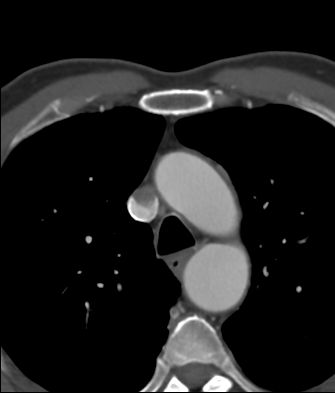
Transverse CT angiogram image through the chest.
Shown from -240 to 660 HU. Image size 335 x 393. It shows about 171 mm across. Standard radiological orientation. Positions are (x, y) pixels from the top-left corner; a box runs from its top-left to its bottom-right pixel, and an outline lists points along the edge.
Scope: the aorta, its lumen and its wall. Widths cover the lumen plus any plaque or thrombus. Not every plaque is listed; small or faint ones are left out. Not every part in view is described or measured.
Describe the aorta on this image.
Ascending aorta outline (171, 153) (186, 153) (197, 157) (205, 162) (226, 185) (235, 209) (235, 225) (231, 231) (225, 233) (207, 231) (197, 226) (164, 198) (157, 187) (156, 170) (162, 159): not aneurysmal, dissected or narrowed, cut lengthwise, about 28 mm wide.
Descending aorta outline (209, 244) (238, 248) (244, 254) (247, 265) (247, 278) (243, 292) (234, 304) (223, 309) (207, 309) (195, 303) (190, 298) (185, 286) (187, 264) (196, 253): mildly dilated, diameter about 34 mm. Patent lumen: about 340 HU.